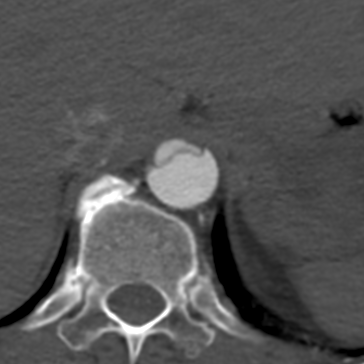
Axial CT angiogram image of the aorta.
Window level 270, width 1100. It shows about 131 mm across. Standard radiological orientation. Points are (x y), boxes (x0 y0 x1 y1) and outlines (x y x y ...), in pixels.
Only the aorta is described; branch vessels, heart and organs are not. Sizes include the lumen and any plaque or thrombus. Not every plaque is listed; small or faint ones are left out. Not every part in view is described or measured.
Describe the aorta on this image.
Aorta (149 141 217 207): dissected, with a true and a false lumen, measuring 25 by 24 mm. True lumen: (169 150), along the right anterior wall, about 420 HU. False lumen: (183 181), near 480 HU.